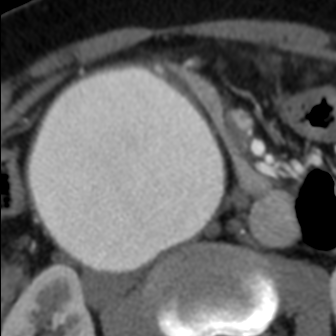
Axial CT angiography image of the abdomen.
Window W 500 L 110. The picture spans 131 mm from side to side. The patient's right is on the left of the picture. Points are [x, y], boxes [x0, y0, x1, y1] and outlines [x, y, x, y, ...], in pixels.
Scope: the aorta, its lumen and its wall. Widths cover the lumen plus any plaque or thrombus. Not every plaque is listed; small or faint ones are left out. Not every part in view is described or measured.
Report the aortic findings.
Abdominal aorta outline [130, 67, 144, 68, 166, 80, 192, 104, 204, 120, 222, 158, 222, 195, 210, 219, 191, 237, 171, 244, 132, 270, 95, 270, 72, 259, 51, 237, 32, 201, 29, 164, 44, 117, 60, 94, 96, 73]: aneurysm, diameter about 77 mm.